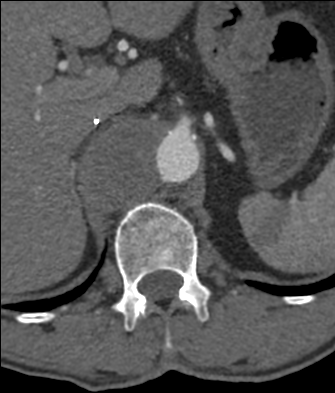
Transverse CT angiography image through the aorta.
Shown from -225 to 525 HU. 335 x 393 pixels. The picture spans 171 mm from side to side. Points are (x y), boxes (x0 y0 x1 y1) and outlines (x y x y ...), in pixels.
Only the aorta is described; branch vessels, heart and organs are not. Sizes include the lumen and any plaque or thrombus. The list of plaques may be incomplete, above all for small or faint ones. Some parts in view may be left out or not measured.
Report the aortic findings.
Aorta (79 118 198 207): aneurysm, measuring 64 by 45 mm. Patent lumen: (177 158), on the left side. Non-calcified wall material: (118 165), on the right side, near 50 HU.